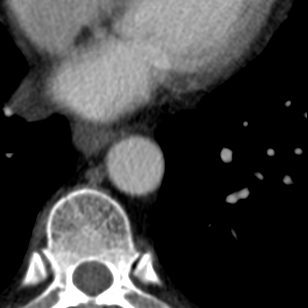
Axial CT angiography image of the chest.
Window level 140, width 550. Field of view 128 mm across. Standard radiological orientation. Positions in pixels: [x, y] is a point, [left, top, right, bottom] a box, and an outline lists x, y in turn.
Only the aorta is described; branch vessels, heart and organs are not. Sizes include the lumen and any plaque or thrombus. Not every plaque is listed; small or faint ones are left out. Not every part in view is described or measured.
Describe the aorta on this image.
Descending thoracic aorta outline [130, 138, 141, 138, 148, 142, 161, 157, 161, 172, 157, 181, 143, 192, 123, 189, 113, 179, 108, 167, 110, 153, 121, 142]: single lumen, without aneurysm or stenosis, diameter about 22 mm.